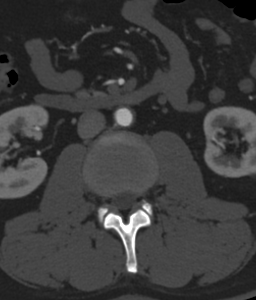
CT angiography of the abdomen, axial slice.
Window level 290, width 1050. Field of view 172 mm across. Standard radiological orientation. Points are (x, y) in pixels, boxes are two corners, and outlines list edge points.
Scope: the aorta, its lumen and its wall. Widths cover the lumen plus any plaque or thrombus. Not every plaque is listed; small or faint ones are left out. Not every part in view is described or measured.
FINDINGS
Abdominal aorta outline (120, 108) (128, 109) (132, 115) (131, 122) (128, 125) (121, 125) (116, 122) (115, 112): no aneurysm, dissection or stenosis, measuring 13 by 12 mm.
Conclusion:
No aneurysm, dissection or stenosis here.